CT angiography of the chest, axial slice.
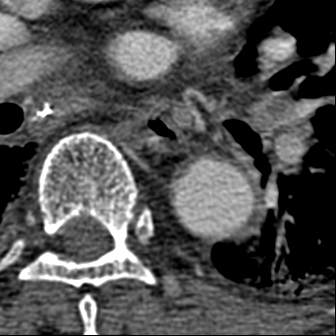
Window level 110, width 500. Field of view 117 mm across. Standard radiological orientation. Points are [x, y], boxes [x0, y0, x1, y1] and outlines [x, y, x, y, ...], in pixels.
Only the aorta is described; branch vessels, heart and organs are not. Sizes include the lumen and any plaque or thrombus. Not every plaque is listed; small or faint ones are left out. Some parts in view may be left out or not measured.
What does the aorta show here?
Descending thoracic aorta [173, 154, 264, 239]: wider than usual, measuring 34 by 29 mm. Lumen: [214, 199]. Non-calcified wall material: [182, 171], on the right anterior side; outline [212, 154, 232, 157, 250, 167, 260, 179, 264, 218, 260, 227, 243, 239, 231, 239, 230, 235, 244, 225, 257, 200, 248, 177, 227, 162, 213, 160], along the left wall.